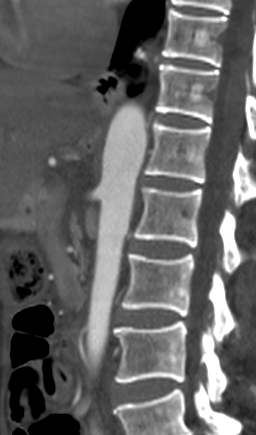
Sagittal CT angiogram reformat of the abdominal aorta.
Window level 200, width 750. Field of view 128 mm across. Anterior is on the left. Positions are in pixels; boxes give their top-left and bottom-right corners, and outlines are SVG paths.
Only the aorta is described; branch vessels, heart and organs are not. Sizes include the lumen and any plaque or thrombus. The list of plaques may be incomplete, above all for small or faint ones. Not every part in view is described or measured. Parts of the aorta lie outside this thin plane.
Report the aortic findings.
Aorta from the diaphragm to the abdominal part outline M123 107H137L140 110L144 120L146 142L140 168L134 180L128 228L122 242L117 280L112 293L102 351L98 361H93L89 351V330L87 328L91 312L102 208L98 187L102 181L104 148L108 131L113 118Z: no aneurysm, dissection or stenosis, greatest width here about 20 mm.